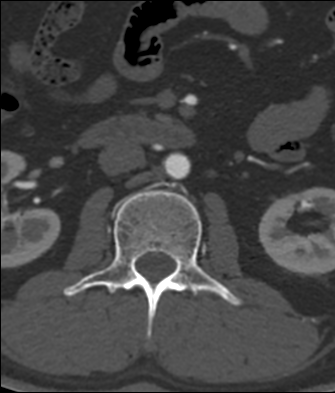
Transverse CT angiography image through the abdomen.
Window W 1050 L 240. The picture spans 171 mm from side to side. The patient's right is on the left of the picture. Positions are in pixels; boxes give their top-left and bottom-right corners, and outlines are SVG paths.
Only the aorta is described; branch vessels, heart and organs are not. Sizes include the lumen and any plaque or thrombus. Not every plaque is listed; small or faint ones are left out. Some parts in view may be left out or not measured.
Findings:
Abdominal aorta outline M171 151H183L189 157V170L180 178H171L162 169V156Z: not aneurysmal, dissected or narrowed, measuring 15 by 14 mm. Patent lumen: (x=178, y=166), about 450 HU.
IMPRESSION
No aneurysm, dissection or stenosis here.